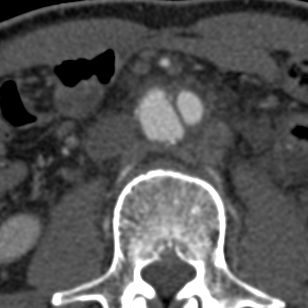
CT angiography of the abdomen, axial slice.
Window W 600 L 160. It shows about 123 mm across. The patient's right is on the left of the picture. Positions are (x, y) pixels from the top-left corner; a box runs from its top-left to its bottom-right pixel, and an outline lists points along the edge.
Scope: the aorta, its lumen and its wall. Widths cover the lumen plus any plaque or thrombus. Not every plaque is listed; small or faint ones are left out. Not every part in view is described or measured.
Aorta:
Abdominal aorta outline (162, 83) (178, 83) (188, 88) (200, 102) (199, 125) (189, 139) (179, 144) (161, 144) (151, 139) (133, 116) (133, 108) (152, 88): dissection, with two lumens, measuring 26 by 25 mm. True lumen: (189, 106), on the left side, near 260 HU. False lumen: outline (151, 90) (163, 92) (182, 127) (182, 136) (177, 134) (167, 139) (151, 139) (144, 132) (138, 110) (143, 98), on the right side, about 260 HU. Non-calcified wall material: outline (162, 83) (178, 83) (187, 88) (177, 95) (177, 107) (186, 123) (192, 125) (199, 122) (194, 134) (179, 144) (175, 143) (176, 139) (183, 136) (183, 127) (168, 101) (173, 94) (168, 89) (164, 92) (156, 88), on the left side.
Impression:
Dissection of the abdominal aorta.